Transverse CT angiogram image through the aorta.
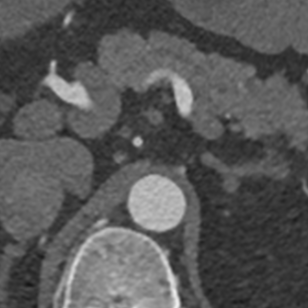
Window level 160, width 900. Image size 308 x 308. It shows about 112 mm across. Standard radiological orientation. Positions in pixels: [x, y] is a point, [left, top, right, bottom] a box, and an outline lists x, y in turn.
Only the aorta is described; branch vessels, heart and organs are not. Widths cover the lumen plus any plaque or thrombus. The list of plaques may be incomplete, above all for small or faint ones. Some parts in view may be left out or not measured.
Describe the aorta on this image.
Aorta: [128, 174, 184, 231]
- finding: no aneurysm, dissection or stenosis
- size: diameter about 21 mm